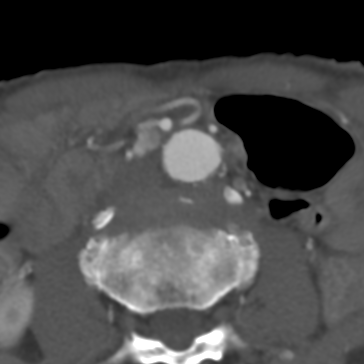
Axial CT angiography image of the abdomen.
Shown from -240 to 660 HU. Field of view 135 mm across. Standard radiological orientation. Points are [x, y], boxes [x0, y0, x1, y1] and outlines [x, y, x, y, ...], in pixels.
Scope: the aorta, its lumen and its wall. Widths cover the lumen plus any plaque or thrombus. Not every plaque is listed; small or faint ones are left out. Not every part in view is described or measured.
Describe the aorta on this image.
Abdominal aorta: [164, 129, 221, 181]
- finding: single lumen, without aneurysm or stenosis
- size: 22 x 19 mm